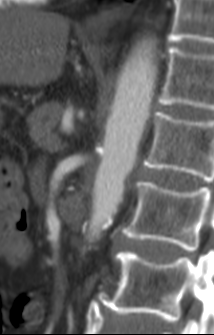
Sagittal CT angiogram reformat of the abdominal aorta.
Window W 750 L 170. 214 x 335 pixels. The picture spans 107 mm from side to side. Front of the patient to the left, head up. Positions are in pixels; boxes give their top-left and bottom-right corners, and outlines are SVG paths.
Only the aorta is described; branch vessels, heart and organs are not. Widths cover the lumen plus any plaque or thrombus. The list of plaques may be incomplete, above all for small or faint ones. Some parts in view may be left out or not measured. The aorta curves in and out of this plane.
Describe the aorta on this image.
Aorta from the diaphragm to the abdominal part: outline M136 37H152L159 48L147 50L152 119L122 181L129 192L122 209L99 231L101 248L83 254L76 240L86 232L89 206L82 203L94 191L102 161L94 148L106 134L119 78L138 51L125 49Z
- finding: no aneurysm, dissection or stenosis
- size: up to about 20 mm wide on this picture
- contrast-filled lumen: outline M138 50H147L153 65L148 116L136 145L135 160L122 181L121 200L116 202L112 212H108L96 236L90 231V223L94 183L102 161L100 152L106 148L107 118L125 65Z
- non-calcified plaque or thrombus: (x=86, y=243); (x=89, y=201); (x=143, y=137)
- calcified plaque: (x=100, y=150); (x=109, y=221)